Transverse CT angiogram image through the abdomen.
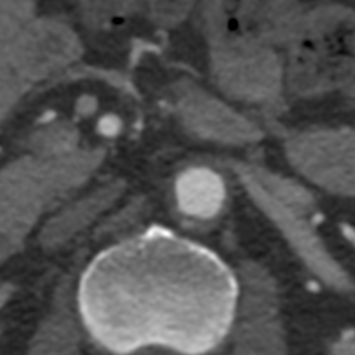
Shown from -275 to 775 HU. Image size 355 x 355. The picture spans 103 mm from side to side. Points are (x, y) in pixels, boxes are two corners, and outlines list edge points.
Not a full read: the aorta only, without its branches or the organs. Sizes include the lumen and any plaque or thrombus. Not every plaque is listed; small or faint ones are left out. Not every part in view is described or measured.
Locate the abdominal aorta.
(169, 168)-(228, 229).
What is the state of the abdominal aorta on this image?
Not aneurysmal, dissected or narrowed.
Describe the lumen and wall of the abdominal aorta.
Contrast-filled lumen: outline (190, 168) (207, 168) (223, 182) (221, 205) (209, 217) (190, 215) (178, 207) (176, 180), near 450 HU. Non-calcified plaque or thrombus: (173, 200), on the right side; (201, 223), along the posterior wall.
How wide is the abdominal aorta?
Diameter about 17 mm.